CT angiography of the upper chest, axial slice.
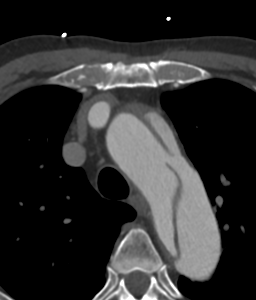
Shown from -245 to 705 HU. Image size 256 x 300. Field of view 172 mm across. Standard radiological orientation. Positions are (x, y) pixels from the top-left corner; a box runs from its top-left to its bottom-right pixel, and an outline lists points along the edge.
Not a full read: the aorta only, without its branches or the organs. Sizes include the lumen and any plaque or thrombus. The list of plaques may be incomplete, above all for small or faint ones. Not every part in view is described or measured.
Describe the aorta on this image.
Aortic arch: outline (150, 113) (158, 116) (171, 131) (180, 155) (200, 180) (214, 217) (219, 253) (213, 269) (203, 278) (188, 276) (177, 269) (175, 257) (158, 234) (149, 202) (134, 182) (116, 167) (108, 149) (111, 126) (119, 114) (130, 114) (142, 121)
- finding: dissected, with a true and a false lumen
- size: seen along its length, about 41 mm in width
- true lumen: (137, 151)
- false lumen: outline (150, 113) (158, 116) (171, 131) (180, 155) (190, 167) (191, 174) (200, 180) (214, 217) (219, 237) (219, 253) (213, 269) (203, 278) (188, 276) (179, 265) (183, 243) (176, 213) (181, 198) (182, 182) (173, 167) (173, 154) (147, 116), near 340 HU